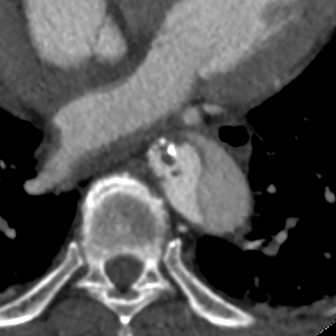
Axial CT angiogram image of the chest.
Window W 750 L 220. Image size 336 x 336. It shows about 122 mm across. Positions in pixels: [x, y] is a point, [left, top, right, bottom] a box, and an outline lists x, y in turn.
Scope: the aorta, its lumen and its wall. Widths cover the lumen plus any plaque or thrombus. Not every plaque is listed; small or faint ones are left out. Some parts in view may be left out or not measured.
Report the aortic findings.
Descending thoracic aorta: outline [172, 129, 187, 130, 212, 142, 238, 170, 245, 186, 245, 214, 230, 229, 213, 231, 191, 222, 165, 196, 161, 182, 148, 164, 148, 150, 160, 134]
- finding: dissection, with two lumens
- size: short axis about 26 mm (oblique cut)
- true lumen: outline [184, 143, 195, 148, 200, 162, 197, 181, 205, 208, 199, 223, 191, 222, 180, 213, 169, 202, 161, 186, 165, 178, 174, 177, 179, 172, 173, 166, 178, 157, 177, 147], on the right posterior side, near 380 HU
- false lumen: outline [198, 136, 212, 142, 232, 162, 245, 186, 245, 214, 230, 229, 213, 231, 201, 224, 206, 203, 198, 180, 198, 169, 206, 169, 207, 162, 204, 148, 196, 142], along the left posterior wall, near 240 HU
- non-calcified wall material: outline [172, 129, 187, 130, 189, 140, 176, 144, 171, 135, 168, 139, 160, 137, 166, 130], on the right anterior side
- calcified plaque: [171, 150], on the right anterior side